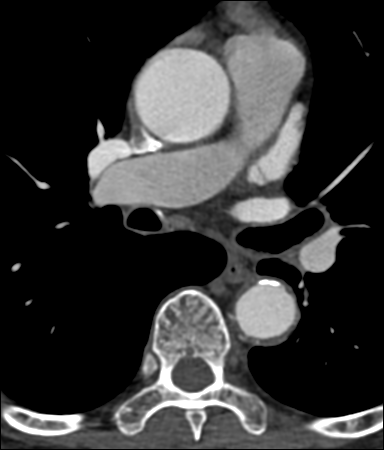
Axial CT angiography image of the chest.
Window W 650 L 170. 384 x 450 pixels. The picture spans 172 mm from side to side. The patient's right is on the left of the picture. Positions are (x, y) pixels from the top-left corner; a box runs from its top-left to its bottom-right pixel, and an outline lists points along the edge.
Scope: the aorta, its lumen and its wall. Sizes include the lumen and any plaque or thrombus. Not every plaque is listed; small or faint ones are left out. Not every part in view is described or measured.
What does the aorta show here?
Ascending aorta (135, 50)-(228, 141): mildly dilated, about 42 mm across.
Descending thoracic aorta (234, 278)-(294, 342): no aneurysm, dissection or stenosis, about 29 mm across. Patent lumen: (265, 312). Non-calcified wall material: (248, 286), on the right anterior side; (250, 339), on the right posterior side; (275, 339), on the left posterior side. Wall calcification: (264, 282), on the anterior side.